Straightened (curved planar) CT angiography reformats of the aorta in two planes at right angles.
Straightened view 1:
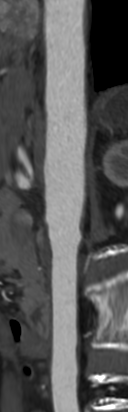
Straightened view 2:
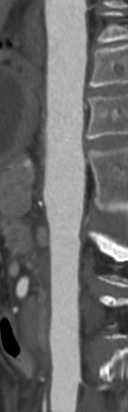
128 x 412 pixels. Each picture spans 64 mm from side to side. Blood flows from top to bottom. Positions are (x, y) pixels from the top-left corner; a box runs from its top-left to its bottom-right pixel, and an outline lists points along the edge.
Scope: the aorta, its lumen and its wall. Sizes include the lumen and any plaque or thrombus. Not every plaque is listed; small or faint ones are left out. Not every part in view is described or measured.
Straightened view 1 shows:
Aorta from the descending thoracic part to the abdominal part outline (46, 0) (83, 0) (81, 10) (85, 126) (82, 149) (83, 196) (78, 220) (80, 237) (75, 248) (74, 278) (77, 411) (55, 411) (53, 399) (52, 261) (54, 256) (49, 233) (50, 227) (46, 219) (47, 193) (44, 170) (48, 129): no aneurysm, dissection or stenosis, up to about 19 mm wide on this picture.
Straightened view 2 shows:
Aorta from the descending thoracic part to the abdominal part outline (46, 0) (84, 1) (85, 63) (81, 93) (81, 150) (84, 182) (82, 212) (77, 231) (79, 248) (76, 262) (76, 332) (79, 370) (74, 411) (52, 411) (51, 400) (54, 371) (50, 342) (53, 315) (52, 244) (47, 207) (42, 203) (45, 199) (48, 153): not aneurysmal, dissected or narrowed, up to about 20 mm wide on this picture.
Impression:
No aneurysm, dissection or stenosis here.